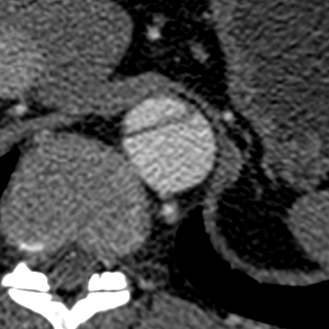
Axial CT angiogram image of the aorta.
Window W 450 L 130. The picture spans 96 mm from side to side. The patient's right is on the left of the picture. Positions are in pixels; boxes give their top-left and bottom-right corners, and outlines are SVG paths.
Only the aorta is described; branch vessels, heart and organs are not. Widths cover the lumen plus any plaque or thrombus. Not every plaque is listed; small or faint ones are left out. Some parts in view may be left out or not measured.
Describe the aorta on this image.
Aorta x1=125 y1=97 x2=214 y2=191: dissected, with a true and a false lumen, measuring 29 by 25 mm. True lumen: outline M160 97L177 100L181 106L128 128L125 119L137 104Z, along the right anterior wall. False lumen: outline M195 113L205 120L214 139L212 167L205 174H198L195 184L176 191L151 186L136 171L125 139L173 121L181 125Z, on the left posterior side; (x=176, y=113), on the anterior side.